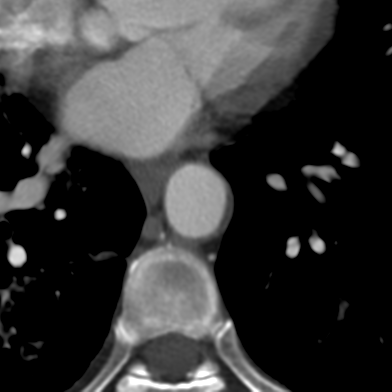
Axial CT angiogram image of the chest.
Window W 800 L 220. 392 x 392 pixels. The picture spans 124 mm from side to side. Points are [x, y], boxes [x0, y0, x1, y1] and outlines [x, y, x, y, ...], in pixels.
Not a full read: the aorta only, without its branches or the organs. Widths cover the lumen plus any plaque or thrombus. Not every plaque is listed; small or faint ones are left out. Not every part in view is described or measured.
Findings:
Descending thoracic aorta [165, 164, 229, 237]: not aneurysmal, dissected or narrowed, about 22 mm across.
Impression:
No aneurysm, dissection or stenosis here.